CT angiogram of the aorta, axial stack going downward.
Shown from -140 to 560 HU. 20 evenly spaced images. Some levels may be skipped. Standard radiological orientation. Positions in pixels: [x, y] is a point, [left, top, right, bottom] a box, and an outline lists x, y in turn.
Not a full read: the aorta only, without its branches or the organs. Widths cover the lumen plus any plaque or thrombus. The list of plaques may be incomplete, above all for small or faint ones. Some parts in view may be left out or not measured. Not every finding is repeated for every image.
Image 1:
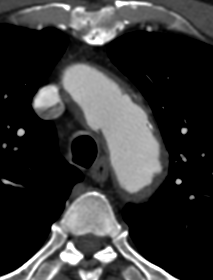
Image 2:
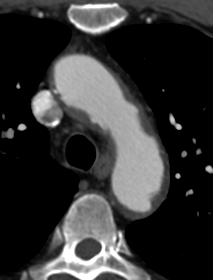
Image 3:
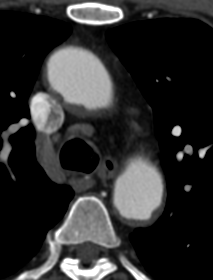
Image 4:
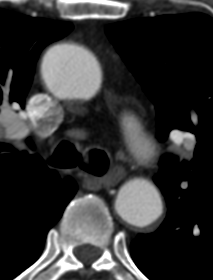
Image 2. Aortic arch outline [70, 56, 89, 57, 110, 75, 116, 76, 144, 113, 163, 148, 169, 167, 166, 191, 158, 207, 144, 217, 124, 215, 118, 208, 113, 188, 118, 147, 111, 132, 92, 121, 85, 109, 67, 104, 54, 91, 56, 65]: not aneurysmal, dissected or narrowed. Non-calcified plaque or thrombus: [143, 123]; [156, 198].
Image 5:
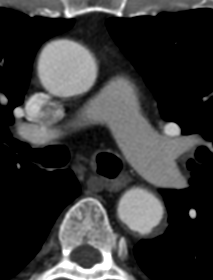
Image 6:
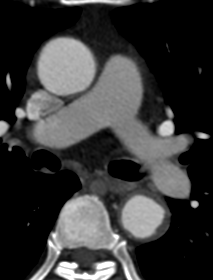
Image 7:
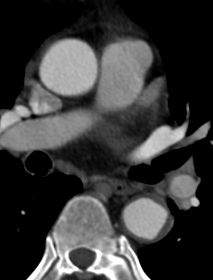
Image 7. Proximal ascending aorta outline [65, 40, 75, 40, 86, 44, 96, 61, 93, 83, 86, 90, 78, 93, 65, 94, 53, 90, 41, 78, 41, 65, 46, 54, 57, 43]: single lumen, without aneurysm or stenosis. Descending aorta outline [139, 197, 154, 197, 166, 209, 166, 227, 155, 238, 135, 236, 124, 220, 127, 207]: single lumen, without aneurysm or stenosis. Non-calcified plaque or thrombus: [156, 201], on the left anterior side; [164, 225], on the left posterior side.
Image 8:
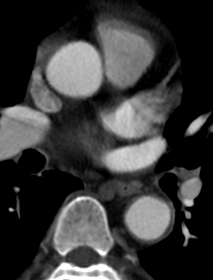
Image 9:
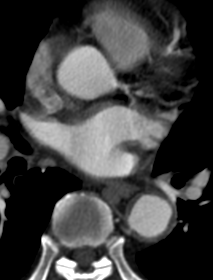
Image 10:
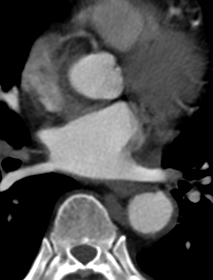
Image 9. Proximal ascending aorta [81, 50]: no dissection or stenosis seen. Descending aorta outline [140, 196, 156, 196, 169, 205, 172, 212, 172, 225, 163, 238, 156, 241, 143, 241, 132, 233, 129, 227, 129, 207]: not aneurysmal, dissected or narrowed. Patent lumen: [150, 216]. Non-calcified plaque or thrombus: [132, 206], on the right anterior side; [162, 234], along the posterior wall.
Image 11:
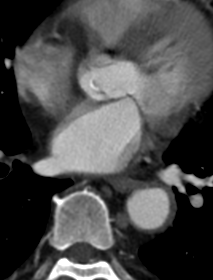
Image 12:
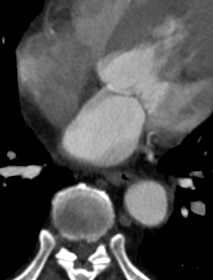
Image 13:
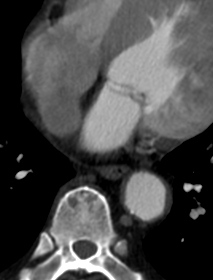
Image 13. Descending aorta outline [137, 172, 153, 173, 161, 178, 169, 189, 168, 209, 158, 219, 142, 220, 135, 217, 130, 213, 122, 199, 124, 183]: no aneurysm, dissection or stenosis. Patent lumen: [146, 199]. Non-calcified plaque or thrombus: [124, 192], on the right side; [166, 200], on the left side.
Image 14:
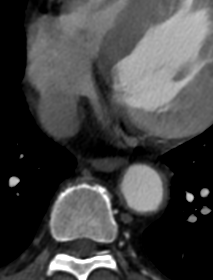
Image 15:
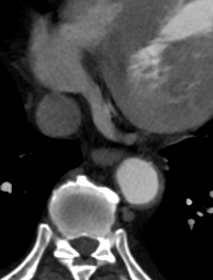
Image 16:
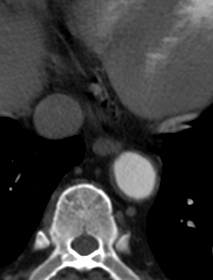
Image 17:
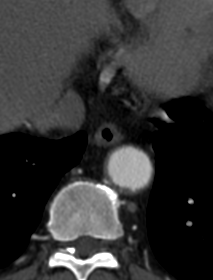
Image 17. Descending aorta outline [120, 146, 136, 148, 145, 154, 149, 161, 150, 172, 147, 182, 134, 190, 119, 190, 107, 177, 108, 156]: no aneurysm, dissection or stenosis.
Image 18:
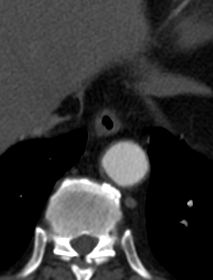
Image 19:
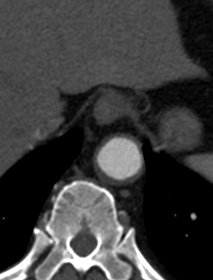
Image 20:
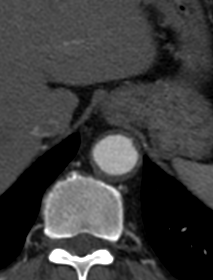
Image 20. Aorta outline [116, 135, 129, 140, 136, 152, 136, 163, 126, 177, 111, 180, 103, 177, 97, 171, 94, 163, 94, 150, 102, 140]: not aneurysmal, dissected or narrowed. Patent lumen: [115, 155]. Non-calcified plaque or thrombus: [114, 176], on the posterior side.
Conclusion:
No aneurysm, dissection or stenosis on these images. Atherosclerosis, with non-calcified plaque or thrombus.